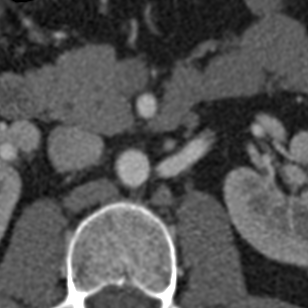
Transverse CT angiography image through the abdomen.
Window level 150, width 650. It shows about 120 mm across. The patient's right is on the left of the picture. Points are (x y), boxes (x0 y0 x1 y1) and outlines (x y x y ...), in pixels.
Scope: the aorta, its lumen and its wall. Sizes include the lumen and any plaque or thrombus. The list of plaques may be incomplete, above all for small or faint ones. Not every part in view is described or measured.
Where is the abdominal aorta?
(118 151 147 185).
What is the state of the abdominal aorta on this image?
Normal.
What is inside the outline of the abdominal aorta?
Patent lumen: near 240 HU.
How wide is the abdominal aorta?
Measuring 14 by 12 mm.